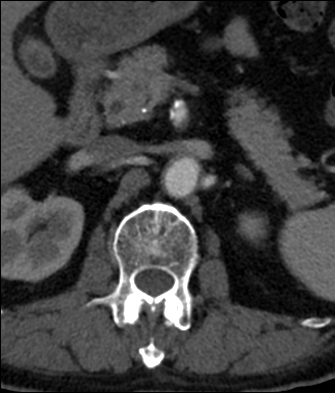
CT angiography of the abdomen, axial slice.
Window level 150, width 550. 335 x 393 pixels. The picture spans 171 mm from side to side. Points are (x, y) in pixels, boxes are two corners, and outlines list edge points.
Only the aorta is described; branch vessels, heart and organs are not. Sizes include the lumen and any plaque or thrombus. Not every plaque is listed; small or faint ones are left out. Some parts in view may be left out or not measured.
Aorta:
Abdominal aorta outline (181, 159) (192, 159) (197, 164) (197, 178) (189, 193) (175, 195) (170, 193) (166, 187) (165, 176) (168, 169): single lumen, without aneurysm or stenosis, short axis about 16 mm (oblique cut).
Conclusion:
No aneurysm, dissection or stenosis here.